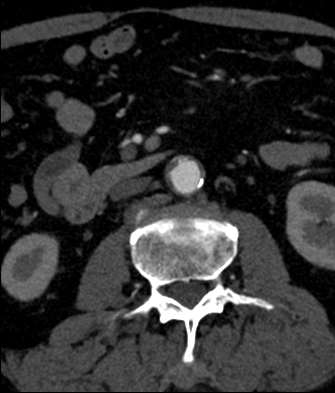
CT angiography of the abdomen, axial slice.
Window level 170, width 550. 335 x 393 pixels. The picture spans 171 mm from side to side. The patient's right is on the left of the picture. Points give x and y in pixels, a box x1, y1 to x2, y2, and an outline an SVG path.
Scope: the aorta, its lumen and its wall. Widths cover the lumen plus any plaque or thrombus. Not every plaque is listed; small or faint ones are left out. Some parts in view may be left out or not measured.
FINDINGS
Abdominal aorta outline M176 157H193L203 165V184L193 194H179L166 182V168Z: not aneurysmal, dissected or narrowed, about 20 mm across. Contrast-filled lumen: outline M184 161H193L198 170V184L190 192L177 189L172 179V171Z, near 270 HU. Non-calcified plaque or thrombus: outline M172 161L177 164L171 171V179L176 192L166 182V168Z, on the right side; (x=200, y=167), on the left anterior side. Wall calcification: (x=201, y=182), along the left posterior wall.
IMPRESSION
No aneurysm, dissection or stenosis here. Atherosclerosis, with calcified and non-calcified wall material.